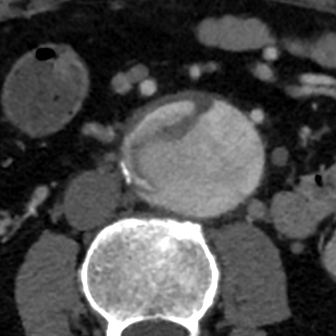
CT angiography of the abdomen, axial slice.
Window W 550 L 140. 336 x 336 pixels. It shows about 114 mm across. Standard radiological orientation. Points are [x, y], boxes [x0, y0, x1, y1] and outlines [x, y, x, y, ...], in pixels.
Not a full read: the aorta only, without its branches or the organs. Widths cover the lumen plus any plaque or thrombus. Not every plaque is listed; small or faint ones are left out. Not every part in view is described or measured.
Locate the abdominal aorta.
[120, 102, 263, 216].
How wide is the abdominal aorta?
About 38 mm wide, cut at a slant.
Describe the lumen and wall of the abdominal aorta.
True lumen: [148, 125], on the right anterior side; [185, 108], on the anterior side. False lumen: [214, 176], along the left posterior wall, near 190 HU. Calcified plaque: [125, 171], along the right wall.
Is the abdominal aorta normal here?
Dissection.